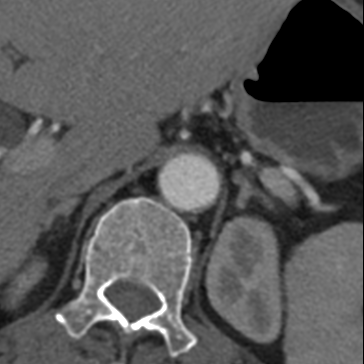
CT angiogram of the aorta, axial slice.
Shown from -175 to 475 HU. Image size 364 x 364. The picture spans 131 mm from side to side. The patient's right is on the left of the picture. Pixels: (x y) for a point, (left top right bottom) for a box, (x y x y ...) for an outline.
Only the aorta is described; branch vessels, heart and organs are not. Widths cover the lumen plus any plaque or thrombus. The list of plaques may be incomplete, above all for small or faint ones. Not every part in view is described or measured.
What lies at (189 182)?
Lumen of the aorta.
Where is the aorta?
(159 155 218 208).
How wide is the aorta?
22 x 19 mm.
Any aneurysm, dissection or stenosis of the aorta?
Not aneurysmal, dissected or narrowed.
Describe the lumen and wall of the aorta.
Lumen: about 250 HU.